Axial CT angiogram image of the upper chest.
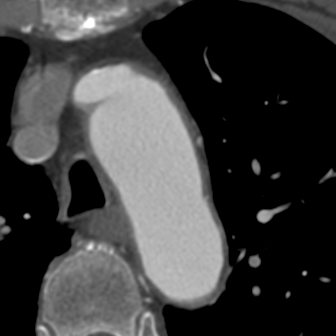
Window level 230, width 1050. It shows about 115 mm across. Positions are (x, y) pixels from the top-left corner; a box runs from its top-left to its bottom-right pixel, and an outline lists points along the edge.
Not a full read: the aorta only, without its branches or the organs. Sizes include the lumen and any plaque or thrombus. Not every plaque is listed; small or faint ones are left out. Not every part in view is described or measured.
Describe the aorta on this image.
Aortic arch: outline (91, 58) (127, 66) (156, 81) (186, 128) (200, 186) (221, 240) (221, 268) (207, 294) (173, 299) (144, 270) (121, 194) (93, 150) (91, 111) (74, 98) (79, 72)
- finding: no aneurysm, dissection or stenosis
- size: seen along its length, about 31 mm in width
- contrast-filled lumen: about 430 HU